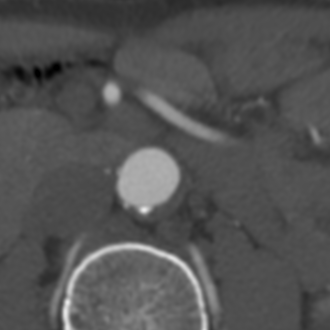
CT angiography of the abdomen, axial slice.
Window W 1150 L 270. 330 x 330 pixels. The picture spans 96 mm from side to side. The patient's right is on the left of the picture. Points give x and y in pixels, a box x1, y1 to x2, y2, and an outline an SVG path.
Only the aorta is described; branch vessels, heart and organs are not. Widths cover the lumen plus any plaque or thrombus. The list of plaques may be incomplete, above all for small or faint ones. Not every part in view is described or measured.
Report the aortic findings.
Abdominal aorta: outline M142 149L168 156L177 170V180L162 201L153 203L145 214H135L121 205L114 163Z
- finding: single lumen, without aneurysm or stenosis
- size: diameter about 18 mm
- wall calcification: (x=144, y=209), on the posterior side